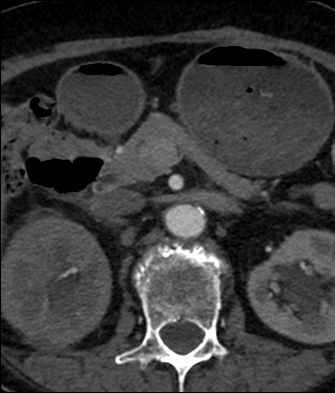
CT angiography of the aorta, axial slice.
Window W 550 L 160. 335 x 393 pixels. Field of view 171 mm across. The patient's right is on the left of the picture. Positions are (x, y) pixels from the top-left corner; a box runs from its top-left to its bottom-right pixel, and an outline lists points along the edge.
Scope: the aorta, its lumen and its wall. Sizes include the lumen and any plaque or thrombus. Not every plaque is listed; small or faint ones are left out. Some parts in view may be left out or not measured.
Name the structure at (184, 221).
Patent lumen of the aorta.
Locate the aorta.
(165, 202)-(205, 239).
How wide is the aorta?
21 x 19 mm.
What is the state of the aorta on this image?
Single lumen, without aneurysm or stenosis.
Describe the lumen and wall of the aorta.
Patent lumen: near 250 HU. Calcified plaque: (201, 212), along the left anterior wall.